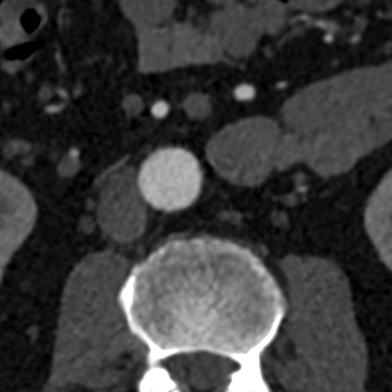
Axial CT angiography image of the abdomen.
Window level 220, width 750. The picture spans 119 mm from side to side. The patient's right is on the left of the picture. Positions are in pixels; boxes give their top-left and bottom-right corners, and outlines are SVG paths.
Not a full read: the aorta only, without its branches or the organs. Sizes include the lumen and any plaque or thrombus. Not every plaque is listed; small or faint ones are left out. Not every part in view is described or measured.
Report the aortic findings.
Abdominal aorta outline M165 149L190 153L200 172L197 194L182 207H156L141 192L139 173L143 165L157 151Z: unremarkable, measuring 19 by 18 mm.